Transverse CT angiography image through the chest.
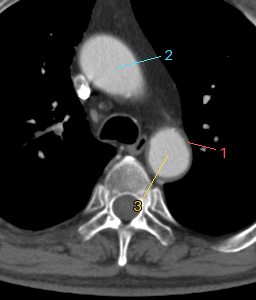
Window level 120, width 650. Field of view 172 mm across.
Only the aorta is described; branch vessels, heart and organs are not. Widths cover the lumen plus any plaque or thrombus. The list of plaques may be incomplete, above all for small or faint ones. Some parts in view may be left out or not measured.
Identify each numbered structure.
1. Non-calcified plaque or thrombus in the descending aorta.
2. Lumen of the ascending aorta.
3. Lumen of the descending aorta.
Dilatation of the descending aorta. Atherosclerosis, with non-calcified plaque or thrombus.